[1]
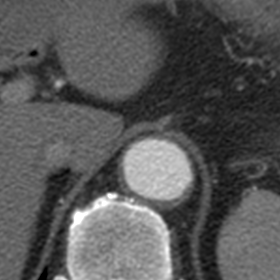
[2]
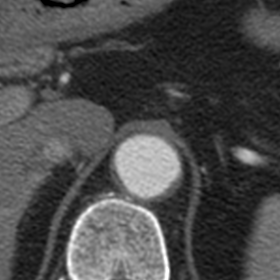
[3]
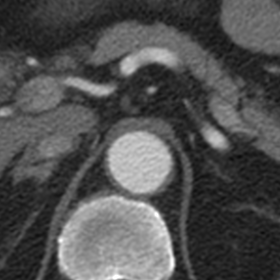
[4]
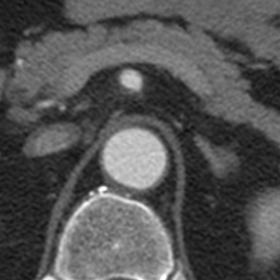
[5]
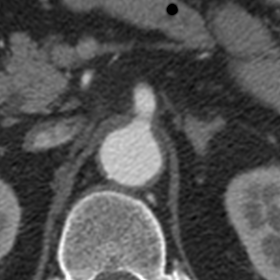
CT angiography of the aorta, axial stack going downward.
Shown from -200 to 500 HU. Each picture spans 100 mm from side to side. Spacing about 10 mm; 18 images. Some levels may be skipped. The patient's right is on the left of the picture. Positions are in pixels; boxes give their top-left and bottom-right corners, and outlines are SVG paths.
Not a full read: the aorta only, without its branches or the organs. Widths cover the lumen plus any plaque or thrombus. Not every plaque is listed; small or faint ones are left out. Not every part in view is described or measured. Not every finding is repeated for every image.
Image 3. Aorta x1=108 y1=131 x2=173 y2=195: not aneurysmal, dissected or narrowed, measuring 24 by 23 mm.
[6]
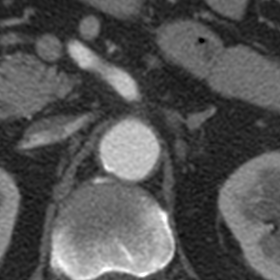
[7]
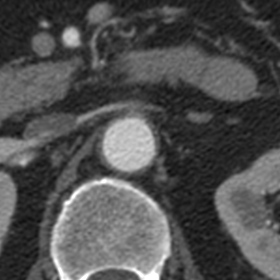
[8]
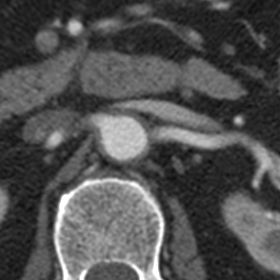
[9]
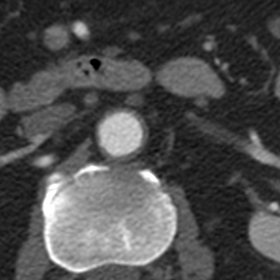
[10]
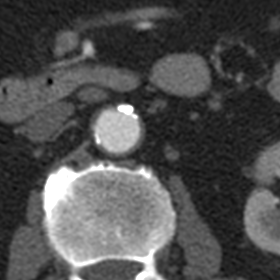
Image 8. Abdominal aorta x1=99 y1=114 x2=150 y2=160: single lumen, without aneurysm or stenosis, 19 x 17 mm. Lumen: (x=125, y=136).
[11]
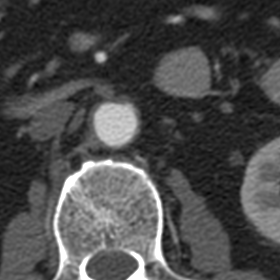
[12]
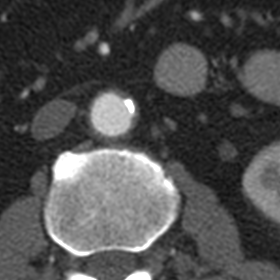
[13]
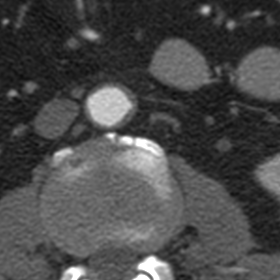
Image 11. Abdominal aorta x1=95 y1=104 x2=135 y2=145: not aneurysmal, dissected or narrowed, 15 x 15 mm.
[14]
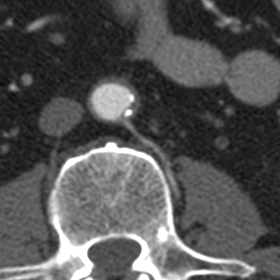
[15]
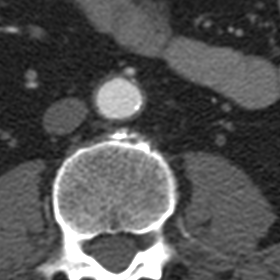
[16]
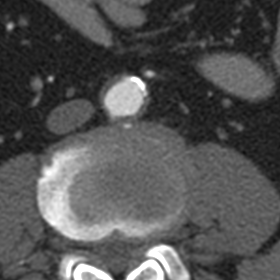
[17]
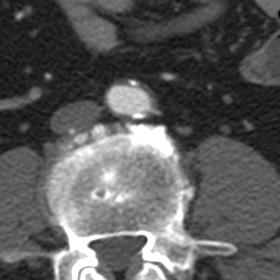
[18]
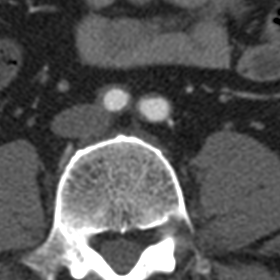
Image 18. Right iliac artery x1=106 y1=91 x2=124 y2=109: single lumen, without aneurysm or stenosis, about 7 mm across. Left iliac artery x1=144 y1=99 x2=163 y2=118: no aneurysm, dissection or stenosis, diameter about 7 mm.
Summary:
No aneurysm, dissection or stenosis on these images. Atherosclerosis, with calcified plaque and non-calcified plaque or thrombus.